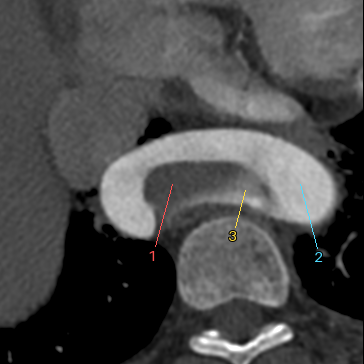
Transverse CT angiography image through the chest.
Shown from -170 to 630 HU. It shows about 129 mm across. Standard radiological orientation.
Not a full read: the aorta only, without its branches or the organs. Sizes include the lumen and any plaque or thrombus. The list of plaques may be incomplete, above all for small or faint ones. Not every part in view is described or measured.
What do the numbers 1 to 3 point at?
1. Non-calcified plaque or thrombus in the descending aorta.
2. False lumen of the descending aorta.
3. True lumen of the descending aorta.
Dissection of the descending aorta.